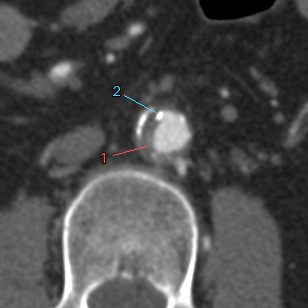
CT angiography of the abdomen, axial slice.
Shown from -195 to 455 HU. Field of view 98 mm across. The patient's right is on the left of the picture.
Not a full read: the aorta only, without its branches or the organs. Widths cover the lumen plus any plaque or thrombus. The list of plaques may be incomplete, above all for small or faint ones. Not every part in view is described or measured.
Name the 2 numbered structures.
1. Non-calcified wall material in the abdominal aorta.
2. Wall calcification in the abdominal aorta.
Stenosis of the abdominal aorta. Aortic wall calcification.